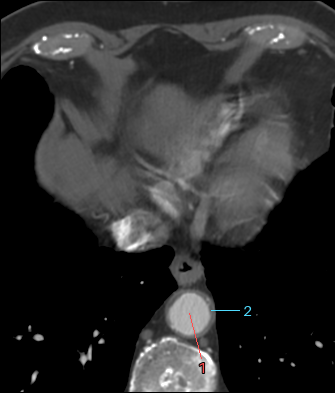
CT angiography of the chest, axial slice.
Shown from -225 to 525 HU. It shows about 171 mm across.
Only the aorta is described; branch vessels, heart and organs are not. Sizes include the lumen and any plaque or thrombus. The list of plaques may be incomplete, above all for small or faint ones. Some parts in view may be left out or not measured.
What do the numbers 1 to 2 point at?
1. Patent lumen of the descending thoracic aorta.
2. Non-calcified wall material in the descending thoracic aorta.
No aneurysm, dissection or stenosis here. Atherosclerosis, with non-calcified plaque or thrombus.